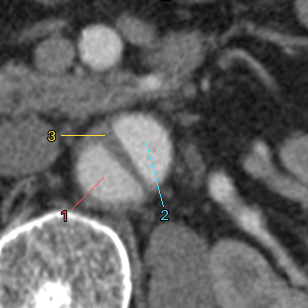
CT angiography of the abdomen, axial slice.
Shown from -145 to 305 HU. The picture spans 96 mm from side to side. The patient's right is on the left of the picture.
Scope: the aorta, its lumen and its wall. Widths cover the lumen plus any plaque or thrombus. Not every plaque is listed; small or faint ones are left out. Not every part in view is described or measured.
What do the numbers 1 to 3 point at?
1. False lumen of the abdominal aorta.
2. True lumen of the abdominal aorta.
3. Non-calcified wall material in the abdominal aorta.
Dissection of the abdominal aorta.